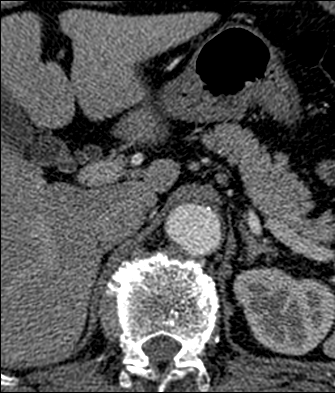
CT angiogram of the aorta, axial slice.
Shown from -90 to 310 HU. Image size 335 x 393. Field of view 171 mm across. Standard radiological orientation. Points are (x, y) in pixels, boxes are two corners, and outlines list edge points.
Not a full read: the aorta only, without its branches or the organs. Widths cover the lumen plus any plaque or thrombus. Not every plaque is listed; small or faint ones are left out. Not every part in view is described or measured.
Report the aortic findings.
Aorta: (166, 203)-(220, 256)
- finding: no aneurysm, dissection or stenosis
- size: measuring 30 by 26 mm